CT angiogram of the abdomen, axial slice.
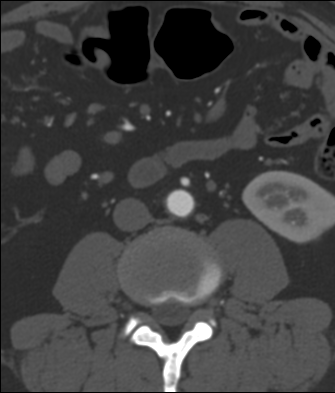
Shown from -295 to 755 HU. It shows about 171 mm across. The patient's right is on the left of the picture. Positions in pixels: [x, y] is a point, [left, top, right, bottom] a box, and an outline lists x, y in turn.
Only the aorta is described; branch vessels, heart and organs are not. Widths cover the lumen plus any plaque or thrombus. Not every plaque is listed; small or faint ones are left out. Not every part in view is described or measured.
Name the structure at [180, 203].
Patent lumen of the abdominal aorta.
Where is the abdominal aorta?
[166, 190, 193, 215].
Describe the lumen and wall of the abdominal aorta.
Patent lumen: near 440 HU.
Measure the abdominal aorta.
Measuring 14 by 13 mm.
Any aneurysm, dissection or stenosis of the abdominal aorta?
Normal.